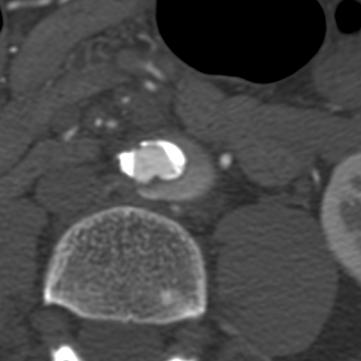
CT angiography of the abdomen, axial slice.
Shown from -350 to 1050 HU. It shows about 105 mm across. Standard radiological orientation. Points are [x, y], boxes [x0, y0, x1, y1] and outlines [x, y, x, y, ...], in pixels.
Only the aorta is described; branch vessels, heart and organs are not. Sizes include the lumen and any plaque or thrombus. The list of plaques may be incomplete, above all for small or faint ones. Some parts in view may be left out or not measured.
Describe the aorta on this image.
Abdominal aorta [120, 134, 211, 204]: dissection, with two lumens, about 19 mm wide, cut at a slant. True lumen: [153, 166], on the right anterior side. False lumen: [197, 177], on the left posterior side, near 280 HU. Wall calcification: [125, 156], on the right side; [144, 144], on the right anterior side; [169, 148], along the left anterior wall.